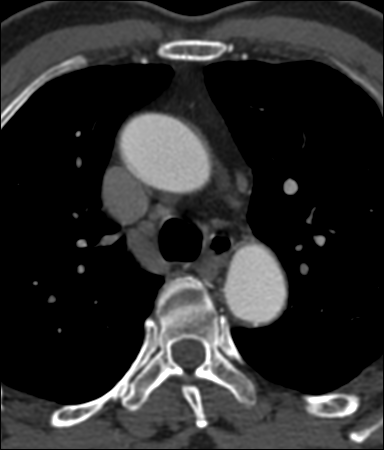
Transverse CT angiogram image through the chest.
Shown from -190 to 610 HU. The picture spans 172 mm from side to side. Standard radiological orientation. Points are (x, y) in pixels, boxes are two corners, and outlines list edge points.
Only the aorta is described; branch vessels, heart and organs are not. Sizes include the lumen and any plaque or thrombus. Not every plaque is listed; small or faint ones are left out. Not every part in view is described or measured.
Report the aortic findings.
Ascending aorta (122, 116)-(207, 189): no aneurysm, dissection or stenosis, short axis about 29 mm (oblique cut). Lumen: about 340 HU.
Descending aorta (227, 246)-(284, 321): not aneurysmal, dissected or narrowed, about 25 mm wide, cut at a slant.